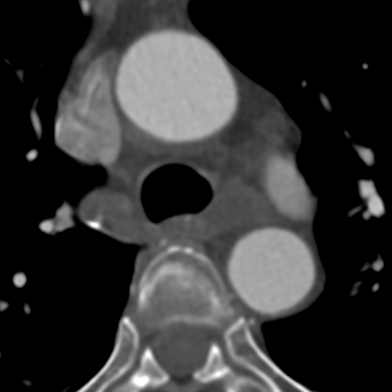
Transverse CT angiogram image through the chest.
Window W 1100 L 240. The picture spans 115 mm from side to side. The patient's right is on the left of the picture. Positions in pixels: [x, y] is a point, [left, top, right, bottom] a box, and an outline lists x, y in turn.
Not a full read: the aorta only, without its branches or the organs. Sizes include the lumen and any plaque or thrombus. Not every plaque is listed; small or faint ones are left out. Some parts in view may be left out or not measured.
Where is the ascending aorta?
[115, 31, 235, 142].
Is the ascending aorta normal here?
Single lumen, without aneurysm or stenosis.
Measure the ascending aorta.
About 34 mm across.
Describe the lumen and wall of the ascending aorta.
Lumen: about 440 HU.
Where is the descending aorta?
[227, 227, 313, 313].
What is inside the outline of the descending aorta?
Lumen: about 400 HU.
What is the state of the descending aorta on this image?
Single lumen, without aneurysm or stenosis.
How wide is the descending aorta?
Measuring 25 by 25 mm.